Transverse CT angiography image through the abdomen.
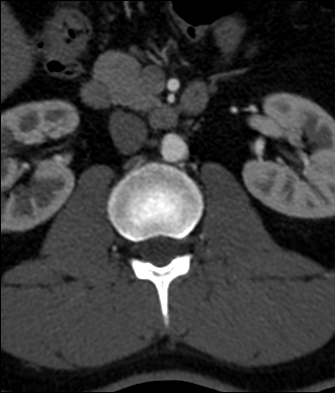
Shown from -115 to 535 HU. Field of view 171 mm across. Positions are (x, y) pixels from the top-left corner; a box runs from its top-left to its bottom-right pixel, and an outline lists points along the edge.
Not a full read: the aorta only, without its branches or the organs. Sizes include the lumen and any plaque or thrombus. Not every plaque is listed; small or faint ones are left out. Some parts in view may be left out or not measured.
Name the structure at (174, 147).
Lumen of the abdominal aorta.
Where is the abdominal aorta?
(164, 135)-(185, 160).
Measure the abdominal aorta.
14 x 11 mm.
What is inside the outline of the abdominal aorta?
Lumen: near 310 HU.
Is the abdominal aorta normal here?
Normal.